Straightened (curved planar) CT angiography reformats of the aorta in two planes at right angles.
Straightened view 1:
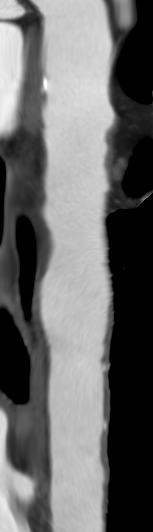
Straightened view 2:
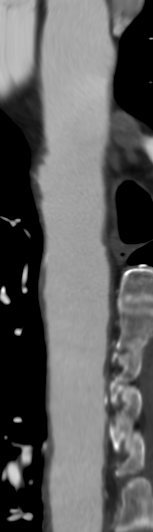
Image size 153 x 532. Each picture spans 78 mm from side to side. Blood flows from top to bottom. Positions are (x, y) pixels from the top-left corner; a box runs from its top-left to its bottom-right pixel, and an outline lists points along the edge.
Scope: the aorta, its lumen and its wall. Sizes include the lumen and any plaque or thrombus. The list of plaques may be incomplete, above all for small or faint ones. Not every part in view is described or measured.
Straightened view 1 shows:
Aorta from the ascending part to the descending thoracic part (31, 0)-(113, 531): mildly dilated in the descending part, up to about 34 mm wide on this picture. Non-calcified wall material: (49, 449); (49, 464); (103, 442). Calcified plaque: (45, 83).
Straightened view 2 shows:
Aorta from the ascending part to the descending thoracic part (38, 0)-(114, 531): mild dilatation in the descending part. Non-calcified wall material: (48, 514); (50, 452).
Impression:
Mild dilatation of the descending thoracic aorta. Calcified and non-calcified wall material.